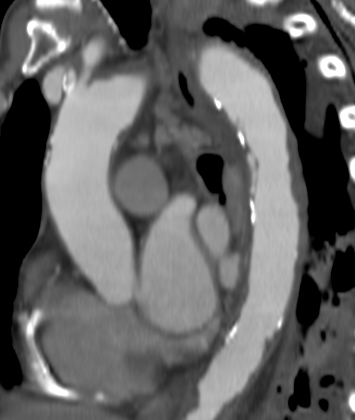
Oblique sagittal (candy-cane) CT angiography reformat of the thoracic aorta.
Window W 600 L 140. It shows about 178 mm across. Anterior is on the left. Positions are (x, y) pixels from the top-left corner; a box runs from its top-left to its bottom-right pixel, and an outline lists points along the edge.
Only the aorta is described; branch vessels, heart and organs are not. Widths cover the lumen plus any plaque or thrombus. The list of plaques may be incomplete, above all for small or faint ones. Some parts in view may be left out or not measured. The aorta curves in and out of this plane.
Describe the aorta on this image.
Ascending aorta (46, 77)-(141, 245): no aneurysm, dissection or stenosis, greatest width here about 30 mm. Calcified plaque: (70, 88).
Aorta from the arch to the descending thoracic part (202, 48)-(272, 97): single lumen, without aneurysm or stenosis, cut off-center by this plane.
Descending aorta outline (213, 96) (272, 96) (280, 103) (305, 189) (303, 242) (288, 327) (228, 406) (230, 417) (172, 419) (195, 394) (190, 389) (215, 351) (224, 349) (251, 274) (244, 147) (222, 109) (209, 100): non-enhancing wall thickening beside the lumen, up to about 28 mm wide on this picture. Patent lumen: outline (222, 96) (272, 96) (285, 128) (297, 240) (289, 293) (276, 327) (261, 344) (262, 360) (212, 419) (187, 419) (198, 410) (200, 383) (219, 358) (226, 338) (234, 337) (250, 294) (256, 219) (256, 202) (250, 194) (251, 149) (244, 132) (221, 104). Wall thickening: (191, 407); (268, 345); (297, 185). Calcified plaque: (218, 104); (234, 330); (242, 139); (253, 217).